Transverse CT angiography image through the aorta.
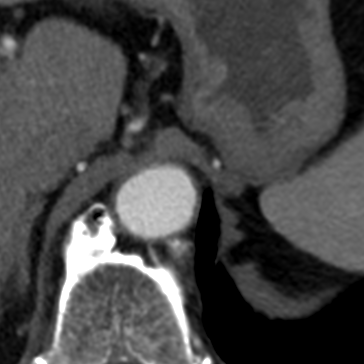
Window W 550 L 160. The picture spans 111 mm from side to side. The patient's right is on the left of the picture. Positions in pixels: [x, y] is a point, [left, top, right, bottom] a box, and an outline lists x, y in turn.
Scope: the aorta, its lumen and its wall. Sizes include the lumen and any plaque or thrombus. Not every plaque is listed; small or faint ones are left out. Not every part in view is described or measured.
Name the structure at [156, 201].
Patent lumen of the aorta.
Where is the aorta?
[116, 164, 194, 238].
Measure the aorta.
Diameter about 24 mm.
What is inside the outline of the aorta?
Patent lumen: near 290 HU.
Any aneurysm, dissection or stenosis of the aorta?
No aneurysm, dissection or stenosis.